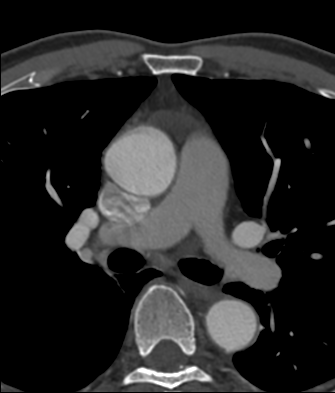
Axial CT angiography image of the chest.
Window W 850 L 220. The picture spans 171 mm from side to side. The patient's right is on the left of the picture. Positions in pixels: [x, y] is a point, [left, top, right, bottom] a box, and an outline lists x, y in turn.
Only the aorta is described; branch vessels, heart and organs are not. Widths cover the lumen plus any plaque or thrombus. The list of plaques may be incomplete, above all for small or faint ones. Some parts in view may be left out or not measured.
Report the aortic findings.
Ascending aorta: [105, 127, 175, 199]
- finding: slightly wide (borderline), with no dissection or stenosis
- size: about 35 mm across
- contrast-filled lumen: about 320 HU
Descending aorta: [207, 300, 257, 350]
- finding: no aneurysm, dissection or stenosis
- size: about 26 mm across